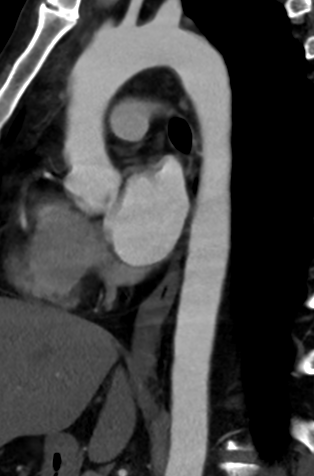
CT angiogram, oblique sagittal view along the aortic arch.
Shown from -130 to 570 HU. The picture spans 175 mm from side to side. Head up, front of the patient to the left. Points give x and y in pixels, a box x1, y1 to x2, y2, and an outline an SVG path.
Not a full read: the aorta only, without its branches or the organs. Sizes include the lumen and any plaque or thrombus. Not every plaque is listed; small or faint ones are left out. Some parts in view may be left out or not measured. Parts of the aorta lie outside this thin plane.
FINDINGS
Aorta from the ascending part to the descending thoracic part x1=65 y1=14 x2=229 y2=475: no aneurysm, dissection or stenosis, greatest width here about 29 mm.
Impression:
No aneurysm, dissection or stenosis here.